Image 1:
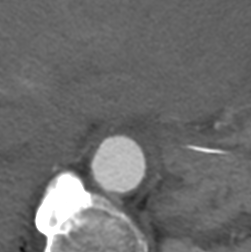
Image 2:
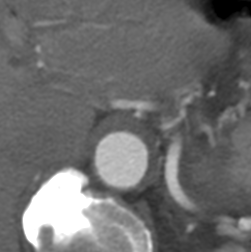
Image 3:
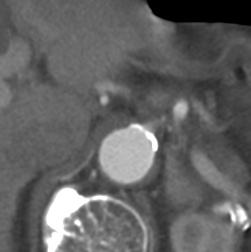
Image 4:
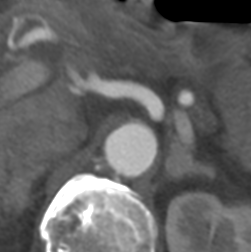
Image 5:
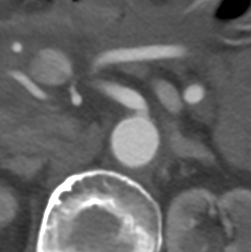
Axial CT angiography series of the aorta from top to bottom.
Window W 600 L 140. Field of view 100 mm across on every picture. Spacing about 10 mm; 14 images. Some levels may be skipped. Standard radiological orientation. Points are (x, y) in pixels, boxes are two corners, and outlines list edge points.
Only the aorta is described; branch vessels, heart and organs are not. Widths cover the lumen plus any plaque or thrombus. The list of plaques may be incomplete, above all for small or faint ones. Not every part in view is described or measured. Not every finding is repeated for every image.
Image 5. Abdominal aorta (112, 118)-(157, 165): not aneurysmal, dissected or narrowed, measuring 19 by 18 mm.
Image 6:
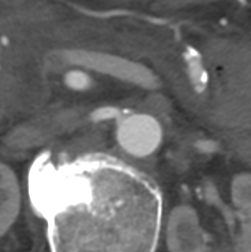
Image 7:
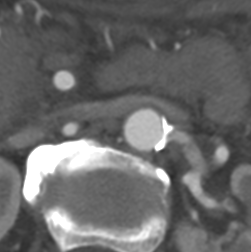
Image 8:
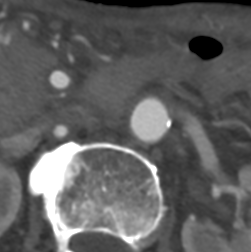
Image 6. Abdominal aorta (119, 116)-(160, 154): no aneurysm, dissection or stenosis, about 16 mm across.
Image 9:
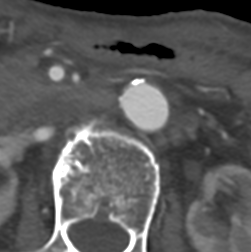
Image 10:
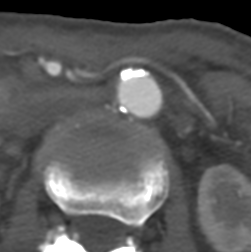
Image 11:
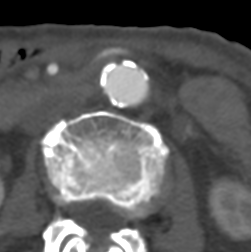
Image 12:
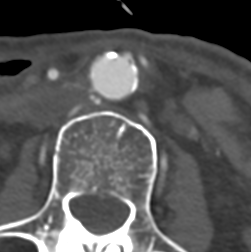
Image 11. Abdominal aorta (100, 60)-(147, 106): single lumen, without aneurysm or stenosis, 20 x 18 mm. Calcified plaque: (103, 80), on the right anterior side; (114, 102), on the posterior side; (131, 64), on the anterior side.
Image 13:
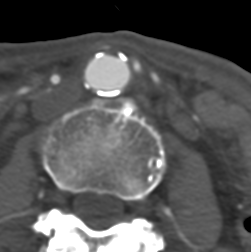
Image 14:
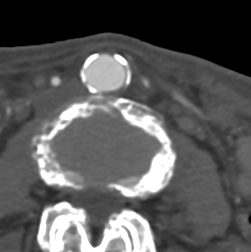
Image 13. Abdominal aorta (85, 52)-(128, 96): not aneurysmal, dissected or narrowed, measuring 18 by 17 mm. Calcified plaque: (99, 55), along the anterior wall; (113, 93), along the posterior wall; (122, 57), along the left anterior wall.
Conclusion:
No aneurysm, dissection or stenosis on these images. Atherosclerosis, with calcified and non-calcified wall material.